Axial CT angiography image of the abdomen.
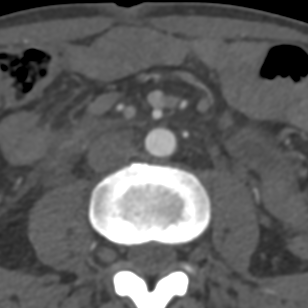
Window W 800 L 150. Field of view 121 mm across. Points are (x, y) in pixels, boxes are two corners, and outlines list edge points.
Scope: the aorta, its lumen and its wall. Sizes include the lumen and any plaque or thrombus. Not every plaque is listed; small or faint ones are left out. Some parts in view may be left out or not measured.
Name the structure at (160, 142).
Lumen of the abdominal aorta.
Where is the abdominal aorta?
(146, 129)-(174, 155).
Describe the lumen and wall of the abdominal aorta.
Lumen: near 310 HU.
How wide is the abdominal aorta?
12 x 11 mm.
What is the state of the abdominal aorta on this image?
Unremarkable.